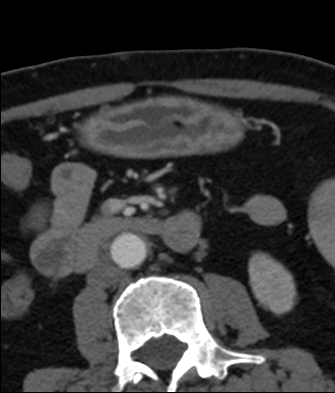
Axial CT angiography image of the abdomen.
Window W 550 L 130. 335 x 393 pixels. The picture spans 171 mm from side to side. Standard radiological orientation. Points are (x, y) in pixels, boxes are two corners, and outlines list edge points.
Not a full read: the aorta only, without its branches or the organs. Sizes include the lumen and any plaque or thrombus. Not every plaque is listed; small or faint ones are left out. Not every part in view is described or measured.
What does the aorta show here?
Abdominal aorta outline (117, 234) (132, 234) (143, 242) (144, 256) (136, 264) (122, 266) (114, 260) (111, 247): no aneurysm, dissection or stenosis, measuring 18 by 17 mm.